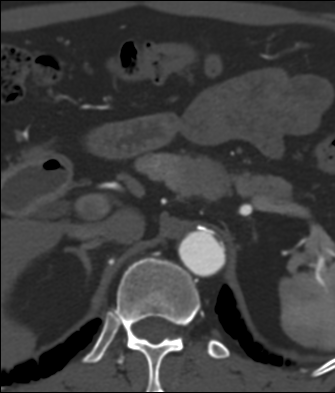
Axial CT angiography image of the aorta.
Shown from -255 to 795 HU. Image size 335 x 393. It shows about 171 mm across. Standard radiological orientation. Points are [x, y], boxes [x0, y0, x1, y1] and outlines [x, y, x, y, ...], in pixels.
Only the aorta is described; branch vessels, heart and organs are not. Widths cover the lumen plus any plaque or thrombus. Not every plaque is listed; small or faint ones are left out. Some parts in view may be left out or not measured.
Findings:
Aorta outline [190, 232, 211, 234, 219, 242, 220, 249, 224, 253, 224, 264, 215, 273, 199, 275, 194, 273, 182, 260, 179, 255, 179, 244]: single lumen, without aneurysm or stenosis, 25 x 21 mm. Lumen: about 530 HU.
Conclusion:
No aneurysm, dissection or stenosis here.